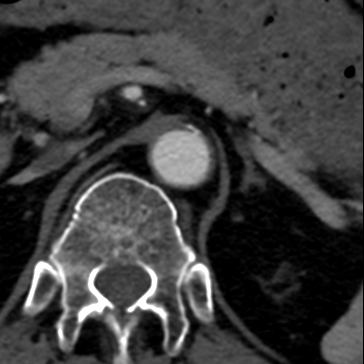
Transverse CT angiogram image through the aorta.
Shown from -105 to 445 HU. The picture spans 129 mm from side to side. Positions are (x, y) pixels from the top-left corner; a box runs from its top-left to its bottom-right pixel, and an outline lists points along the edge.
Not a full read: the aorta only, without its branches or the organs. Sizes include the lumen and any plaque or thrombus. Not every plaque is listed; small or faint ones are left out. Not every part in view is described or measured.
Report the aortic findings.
Aorta: outline (171, 124) (191, 124) (208, 151) (208, 166) (194, 183) (167, 181) (146, 166) (148, 139)
- finding: single lumen, without aneurysm or stenosis
- size: 23 x 21 mm
- contrast-filled lumen: outline (172, 131) (192, 133) (200, 137) (206, 147) (208, 166) (194, 183) (167, 181) (154, 164) (156, 143), near 270 HU
- non-calcified wall material: outline (171, 124) (191, 124) (196, 132) (166, 132) (151, 151) (155, 166) (152, 171) (146, 166) (148, 139), along the right anterior wall